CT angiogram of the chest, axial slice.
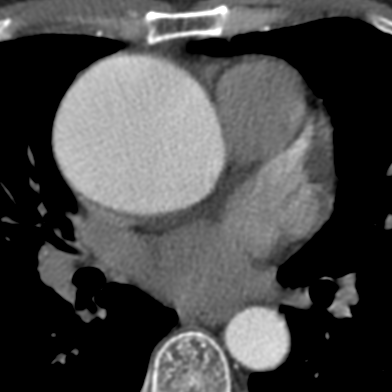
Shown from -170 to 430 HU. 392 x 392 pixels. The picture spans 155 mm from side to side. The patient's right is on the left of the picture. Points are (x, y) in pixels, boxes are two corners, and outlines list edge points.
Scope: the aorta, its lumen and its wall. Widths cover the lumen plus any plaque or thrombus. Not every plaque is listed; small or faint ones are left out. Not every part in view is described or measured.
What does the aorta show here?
Ascending aorta outline (113, 59) (146, 59) (156, 62) (187, 77) (200, 89) (217, 127) (222, 156) (217, 172) (209, 179) (209, 186) (192, 202) (166, 209) (125, 209) (93, 199) (65, 173) (55, 149) (55, 132) (62, 106) (75, 85) (93, 67): aneurysm, diameter about 63 mm. Lumen: about 250 HU.
Descending thoracic aorta outline (249, 307) (273, 310) (285, 322) (289, 346) (275, 367) (251, 369) (239, 362) (225, 345) (225, 329) (230, 319): not aneurysmal, dissected or narrowed, 26 x 24 mm.